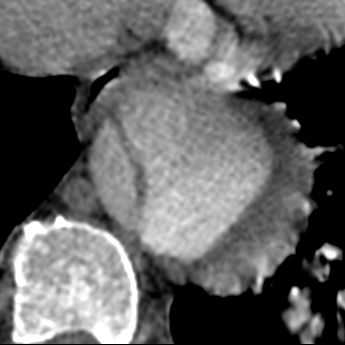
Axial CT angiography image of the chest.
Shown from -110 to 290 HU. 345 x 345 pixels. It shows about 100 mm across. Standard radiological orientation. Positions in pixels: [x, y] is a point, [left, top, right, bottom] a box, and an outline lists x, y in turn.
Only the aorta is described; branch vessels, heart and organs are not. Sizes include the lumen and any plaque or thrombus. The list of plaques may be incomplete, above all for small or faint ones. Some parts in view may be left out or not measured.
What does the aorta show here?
Descending aorta [95, 92, 288, 261]: aneurysm with dissection, measuring 59 by 47 mm. True lumen: outline [106, 126, 115, 129, 129, 161, 136, 196, 136, 229, 126, 229, 98, 192, 95, 161, 102, 157, 98, 153, 98, 138], about 120 HU. False lumen: [195, 193], about 170 HU. Non-calcified plaque or thrombus: outline [222, 108, 259, 117, 281, 141, 288, 173, 274, 230, 246, 254, 206, 261, 204, 255, 238, 221, 270, 173, 270, 161, 263, 160, 266, 150, 262, 146, 256, 152, 256, 143, 243, 132, 215, 123, 214, 112], along the left wall, about 30 HU.